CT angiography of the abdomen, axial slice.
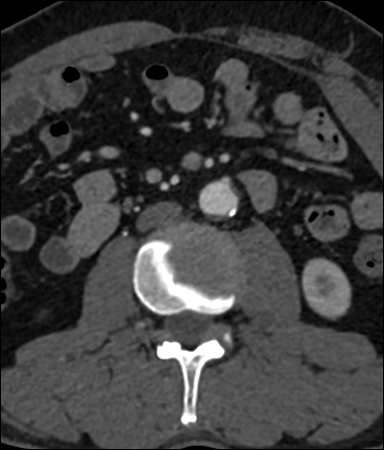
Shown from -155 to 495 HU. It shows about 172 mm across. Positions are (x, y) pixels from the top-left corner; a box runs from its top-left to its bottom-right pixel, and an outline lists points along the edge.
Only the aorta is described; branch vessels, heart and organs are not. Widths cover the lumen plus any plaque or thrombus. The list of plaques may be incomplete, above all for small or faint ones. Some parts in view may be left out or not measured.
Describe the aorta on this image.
Abdominal aorta: (201, 182)-(239, 221)
- finding: not aneurysmal, dissected or narrowed
- size: about 18 mm across
- patent lumen: outline (217, 182) (227, 182) (230, 191) (236, 197) (236, 204) (233, 207) (228, 206) (225, 213) (206, 212) (201, 207) (203, 190), about 260 HU
- non-calcified plaque or thrombus: (218, 218), on the posterior side, near 40 HU
- calcified plaque: (232, 212), along the left posterior wall